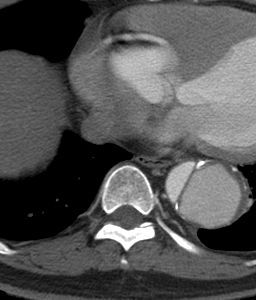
Transverse CT angiogram image through the chest.
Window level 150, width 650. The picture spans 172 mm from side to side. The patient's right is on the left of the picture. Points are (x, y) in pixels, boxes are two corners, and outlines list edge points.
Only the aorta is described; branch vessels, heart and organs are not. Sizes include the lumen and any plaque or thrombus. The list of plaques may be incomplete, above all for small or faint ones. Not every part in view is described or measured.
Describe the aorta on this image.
Descending aorta: outline (203, 158) (222, 162) (231, 166) (240, 174) (246, 186) (247, 198) (242, 213) (234, 222) (222, 228) (204, 228) (183, 219) (168, 202) (164, 192) (166, 176) (176, 164) (186, 160)
- finding: dissected and aneurysmal
- size: measuring 58 by 46 mm
- true lumen: outline (187, 161) (196, 161) (197, 164) (191, 171) (180, 194) (173, 203) (166, 192) (165, 185) (168, 174) (174, 167), on the right anterior side, about 290 HU
- false lumen: (211, 197), about 210 HU
- non-calcified wall material: (241, 182), along the left wall
- wall calcification: (176, 207), on the right posterior side; (201, 163), on the anterior side